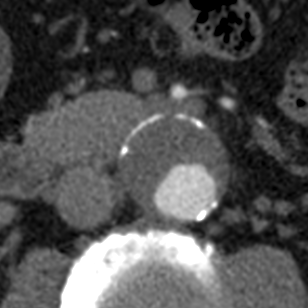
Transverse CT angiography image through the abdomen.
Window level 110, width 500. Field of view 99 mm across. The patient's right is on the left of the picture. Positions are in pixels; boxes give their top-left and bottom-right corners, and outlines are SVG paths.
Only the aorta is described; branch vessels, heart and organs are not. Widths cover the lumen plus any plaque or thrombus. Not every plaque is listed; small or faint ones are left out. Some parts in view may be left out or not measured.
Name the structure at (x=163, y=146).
Non-calcified wall material in the abdominal aorta.
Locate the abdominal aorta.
x1=117 y1=112 x2=225 y2=220.
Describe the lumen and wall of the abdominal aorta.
Patent lumen: outline M193 163H200L215 180L211 209L201 208L191 220L161 214L153 201L159 182L174 165Z, on the left posterior side, near 240 HU. Non-calcified wall material: (x=163, y=146), about 40 HU. Calcified plaque: (x=201, y=216), on the left posterior side; (x=214, y=204), along the left posterior wall.
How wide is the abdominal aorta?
Measuring 36 by 33 mm.
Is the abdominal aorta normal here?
Aneurysmal dilatation.